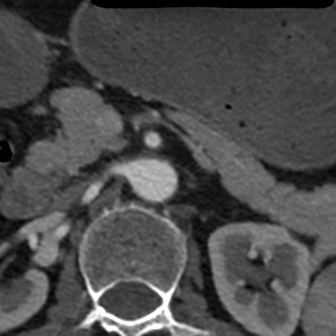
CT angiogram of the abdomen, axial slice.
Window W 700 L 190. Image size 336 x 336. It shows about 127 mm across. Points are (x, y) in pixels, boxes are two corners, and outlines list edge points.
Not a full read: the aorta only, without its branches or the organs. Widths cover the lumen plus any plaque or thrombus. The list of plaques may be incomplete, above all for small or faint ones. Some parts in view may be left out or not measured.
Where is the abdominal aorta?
(130, 158)-(177, 201).
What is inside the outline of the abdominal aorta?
Patent lumen: near 310 HU.
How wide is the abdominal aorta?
Measuring 18 by 16 mm.
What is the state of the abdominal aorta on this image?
No aneurysm, dissection or stenosis.